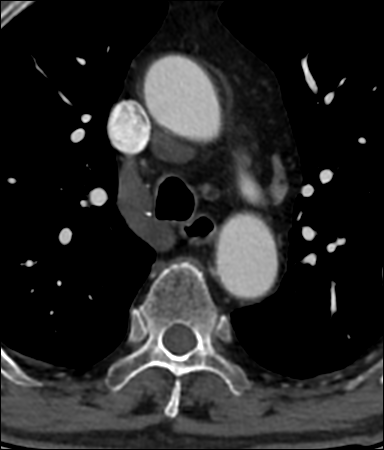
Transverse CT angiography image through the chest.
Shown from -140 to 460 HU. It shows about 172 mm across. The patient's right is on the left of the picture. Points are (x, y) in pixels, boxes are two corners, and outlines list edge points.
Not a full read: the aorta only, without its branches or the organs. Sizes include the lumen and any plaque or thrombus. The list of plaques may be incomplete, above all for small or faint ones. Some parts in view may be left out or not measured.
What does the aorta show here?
Ascending aorta outline (168, 56) (194, 60) (212, 84) (218, 102) (219, 125) (218, 131) (211, 138) (198, 140) (177, 134) (161, 125) (150, 113) (144, 93) (147, 72) (158, 60): not aneurysmal, dissected or narrowed, short axis about 30 mm (oblique cut). Lumen: near 280 HU.
Descending thoracic aorta outline (237, 215) (251, 215) (257, 218) (269, 231) (275, 246) (275, 276) (262, 294) (253, 297) (231, 293) (218, 274) (219, 234) (227, 222): not aneurysmal, dissected or narrowed, about 26 mm wide, cut at a slant.